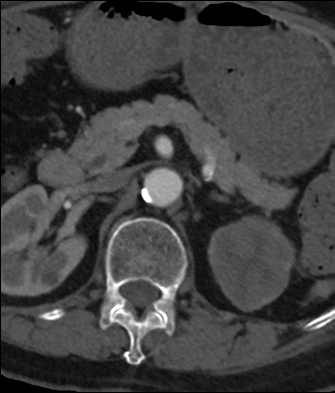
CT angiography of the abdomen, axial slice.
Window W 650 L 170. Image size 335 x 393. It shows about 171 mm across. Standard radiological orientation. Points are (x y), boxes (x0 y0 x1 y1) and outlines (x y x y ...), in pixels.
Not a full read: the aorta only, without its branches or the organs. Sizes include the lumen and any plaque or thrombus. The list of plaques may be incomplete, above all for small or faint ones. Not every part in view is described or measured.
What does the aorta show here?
Abdominal aorta (141 168 181 206): single lumen, without aneurysm or stenosis, 22 x 19 mm. Patent lumen: near 260 HU. Calcified plaque: (145 195), along the right posterior wall.